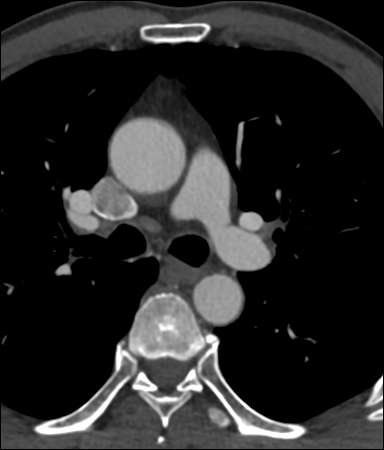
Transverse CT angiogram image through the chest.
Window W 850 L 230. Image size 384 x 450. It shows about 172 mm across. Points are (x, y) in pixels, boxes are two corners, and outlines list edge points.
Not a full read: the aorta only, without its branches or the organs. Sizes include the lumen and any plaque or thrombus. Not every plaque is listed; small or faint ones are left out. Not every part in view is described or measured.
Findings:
Ascending aorta (111, 119)-(183, 192): no aneurysm, dissection or stenosis, about 33 mm across. Lumen: near 340 HU.
Descending thoracic aorta (194, 275)-(240, 323): normal, about 22 mm across.
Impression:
No aneurysm, dissection or stenosis here.